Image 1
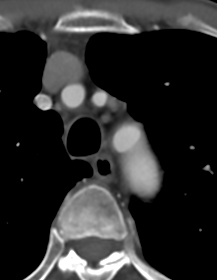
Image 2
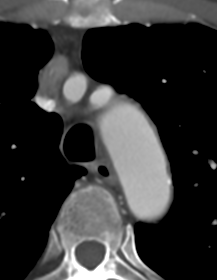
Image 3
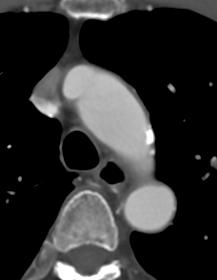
Consecutive axial CT angiography images running from head to feet.
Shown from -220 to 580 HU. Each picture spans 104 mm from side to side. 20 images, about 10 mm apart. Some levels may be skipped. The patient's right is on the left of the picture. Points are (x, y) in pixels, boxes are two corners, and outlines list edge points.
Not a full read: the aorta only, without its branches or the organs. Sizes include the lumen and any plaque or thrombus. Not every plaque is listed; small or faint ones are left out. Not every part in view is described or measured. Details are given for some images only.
Image 2. Aortic arch outline (101, 86) (112, 89) (115, 102) (131, 104) (145, 117) (162, 149) (170, 177) (169, 200) (163, 211) (153, 218) (138, 218) (125, 198) (100, 132) (99, 117) (103, 110) (95, 108) (90, 101) (90, 95): no aneurysm, dissection or stenosis, seen along its length, about 24 mm in width.
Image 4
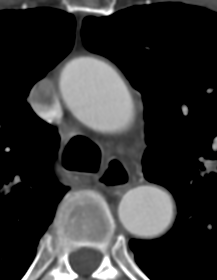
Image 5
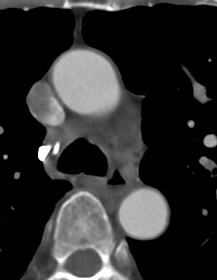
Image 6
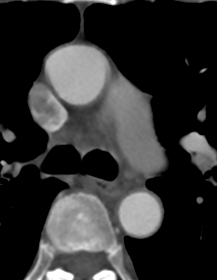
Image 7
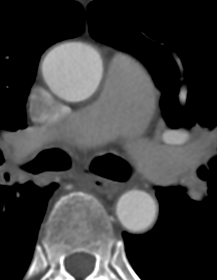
Image 6. Ascending aorta (46, 46)-(108, 103): no aneurysm, dissection or stenosis, measuring 30 by 28 mm. Descending aorta (118, 192)-(159, 236): not aneurysmal, dissected or narrowed, 22 x 20 mm.
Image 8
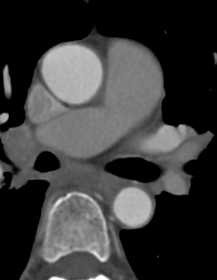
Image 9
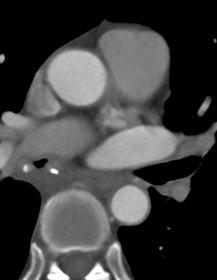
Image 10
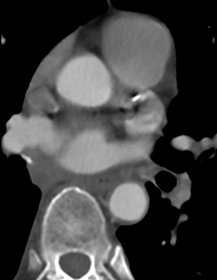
Image 9. Proximal ascending aorta (47, 50)-(106, 105): no aneurysm, dissection or stenosis, 30 x 26 mm. Descending aorta (111, 185)-(147, 222): single lumen, without aneurysm or stenosis, diameter about 18 mm.
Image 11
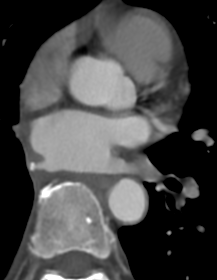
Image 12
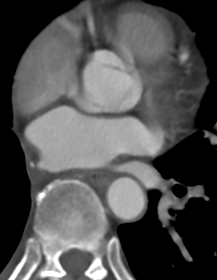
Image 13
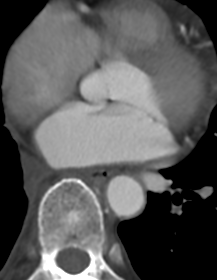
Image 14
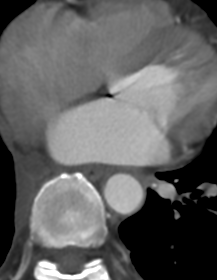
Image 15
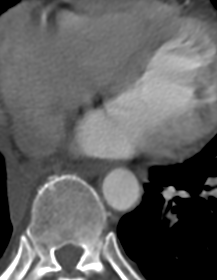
Image 14. Descending aorta (102, 171)-(142, 214): no aneurysm, dissection or stenosis, 22 x 18 mm.
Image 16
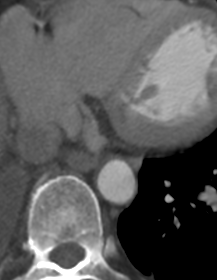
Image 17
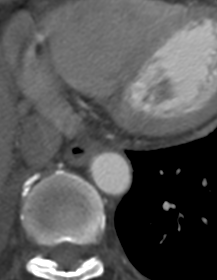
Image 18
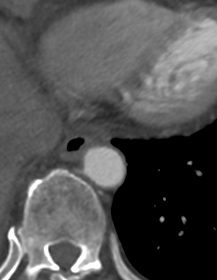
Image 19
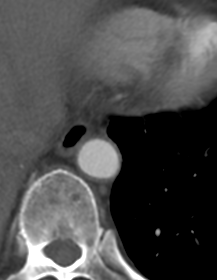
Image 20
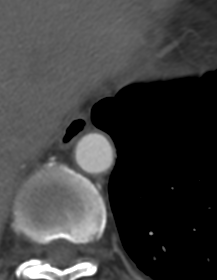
Image 17. Descending aorta (90, 152)-(129, 193): single lumen, without aneurysm or stenosis, measuring 21 by 18 mm.
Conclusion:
No aneurysm, dissection or stenosis on these images. Atherosclerosis, with aortic wall calcification.